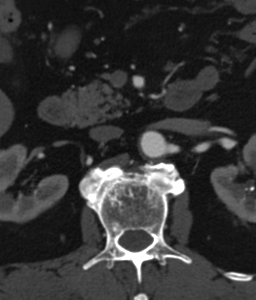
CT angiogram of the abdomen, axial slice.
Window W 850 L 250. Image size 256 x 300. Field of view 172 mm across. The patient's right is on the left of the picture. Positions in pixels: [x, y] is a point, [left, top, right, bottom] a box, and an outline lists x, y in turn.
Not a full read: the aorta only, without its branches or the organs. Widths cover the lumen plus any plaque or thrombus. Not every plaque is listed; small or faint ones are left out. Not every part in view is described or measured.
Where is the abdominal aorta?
[140, 131, 166, 158].
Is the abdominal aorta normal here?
Not aneurysmal, dissected or narrowed.
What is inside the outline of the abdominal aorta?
Contrast-filled lumen: near 370 HU.
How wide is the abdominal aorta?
Measuring 20 by 18 mm.